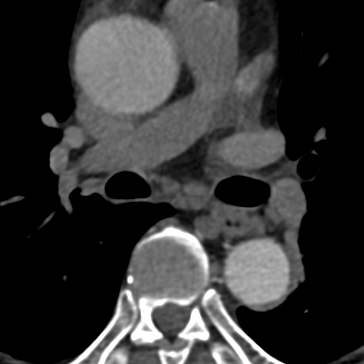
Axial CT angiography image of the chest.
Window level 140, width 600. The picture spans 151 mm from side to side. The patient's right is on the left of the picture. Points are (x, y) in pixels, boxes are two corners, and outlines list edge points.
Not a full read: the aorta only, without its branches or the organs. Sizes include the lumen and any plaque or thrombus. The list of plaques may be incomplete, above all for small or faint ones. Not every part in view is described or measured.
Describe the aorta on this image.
Ascending aorta: outline (120, 16) (129, 16) (133, 20) (145, 21) (149, 25) (165, 29) (173, 39) (175, 80) (172, 88) (160, 103) (142, 113) (105, 111) (87, 95) (77, 77) (77, 46) (82, 34) (101, 20)
- finding: wider than usual
- size: 43 x 40 mm
- patent lumen: near 160 HU
Descending aorta: outline (260, 240) (267, 240) (280, 248) (287, 261) (287, 282) (277, 299) (246, 302) (229, 287) (226, 266) (236, 248)
- finding: single lumen, without aneurysm or stenosis
- size: measuring 26 by 26 mm
- patent lumen: about 220 HU